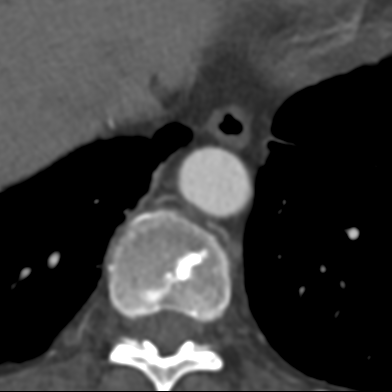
Transverse CT angiogram image through the chest.
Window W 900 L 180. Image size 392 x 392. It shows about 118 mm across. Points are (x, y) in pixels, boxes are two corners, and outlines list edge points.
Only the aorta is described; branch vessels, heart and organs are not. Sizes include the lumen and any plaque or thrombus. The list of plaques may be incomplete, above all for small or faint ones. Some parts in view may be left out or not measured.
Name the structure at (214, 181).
Patent lumen of the descending thoracic aorta.
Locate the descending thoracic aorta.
Outline (202, 148) (221, 148) (246, 171) (249, 196) (230, 215) (210, 215) (187, 201) (180, 191) (183, 162).
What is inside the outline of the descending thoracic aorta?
Patent lumen: near 370 HU.
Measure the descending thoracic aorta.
22 x 19 mm.
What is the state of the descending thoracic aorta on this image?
No aneurysm, dissection or stenosis.